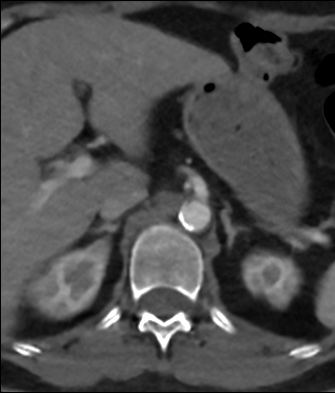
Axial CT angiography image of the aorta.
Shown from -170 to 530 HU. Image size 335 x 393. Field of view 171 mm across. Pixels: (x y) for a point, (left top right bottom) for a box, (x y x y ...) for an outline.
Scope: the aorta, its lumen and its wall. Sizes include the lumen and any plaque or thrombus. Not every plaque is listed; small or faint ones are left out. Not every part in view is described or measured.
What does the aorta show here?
Aorta outline (193 202 199 202 209 210 209 220 199 231 189 230 178 218 178 211 181 207 185 203): single lumen, without aneurysm or stenosis, measuring 16 by 15 mm. Contrast-filled lumen: outline (193 202 199 202 209 210 209 220 200 229 183 219 180 211 185 203 188 205). Calcified plaque: (181 217), along the right wall; (186 225), along the right posterior wall.